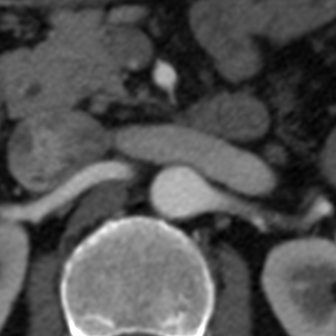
Axial CT angiography image of the abdomen.
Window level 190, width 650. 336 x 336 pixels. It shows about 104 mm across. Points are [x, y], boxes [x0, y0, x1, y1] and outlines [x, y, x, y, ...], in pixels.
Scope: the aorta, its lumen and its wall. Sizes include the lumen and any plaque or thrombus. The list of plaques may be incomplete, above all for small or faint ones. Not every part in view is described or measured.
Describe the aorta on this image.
[{"segment": "abdominal aorta", "location": "[152, 168, 212, 217]", "finding": "not aneurysmal, dissected or narrowed", "size": "measuring 19 by 15 mm"}]